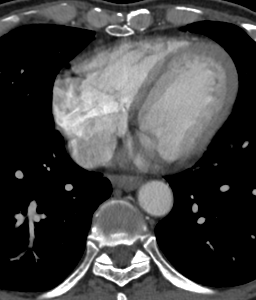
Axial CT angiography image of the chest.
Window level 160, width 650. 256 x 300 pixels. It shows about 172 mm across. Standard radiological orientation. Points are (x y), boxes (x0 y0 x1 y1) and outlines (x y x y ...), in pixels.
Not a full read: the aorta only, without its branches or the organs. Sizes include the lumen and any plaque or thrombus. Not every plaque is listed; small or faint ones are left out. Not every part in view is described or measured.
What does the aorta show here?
[{"segment": "descending aorta", "location": "(139 181 170 214)", "finding": "no aneurysm, dissection or stenosis", "size": "23 x 21 mm", "contrast-filled lumen": "about 250 HU"}]